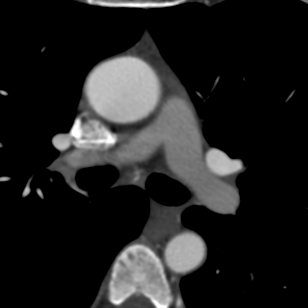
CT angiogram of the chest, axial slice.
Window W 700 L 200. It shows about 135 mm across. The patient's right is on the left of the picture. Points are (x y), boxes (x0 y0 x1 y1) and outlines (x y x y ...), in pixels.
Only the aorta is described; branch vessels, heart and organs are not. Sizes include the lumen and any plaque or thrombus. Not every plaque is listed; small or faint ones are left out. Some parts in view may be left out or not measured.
Findings:
Ascending aorta (87 57 158 121): single lumen, without aneurysm or stenosis, about 30 mm across.
Descending thoracic aorta (165 233 203 272): unremarkable, 19 x 16 mm.
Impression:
No aneurysm, dissection or stenosis here.